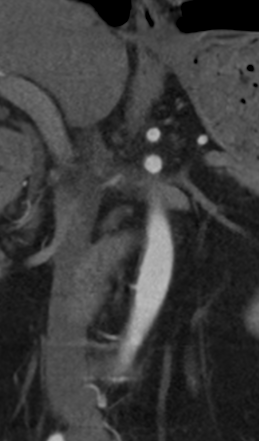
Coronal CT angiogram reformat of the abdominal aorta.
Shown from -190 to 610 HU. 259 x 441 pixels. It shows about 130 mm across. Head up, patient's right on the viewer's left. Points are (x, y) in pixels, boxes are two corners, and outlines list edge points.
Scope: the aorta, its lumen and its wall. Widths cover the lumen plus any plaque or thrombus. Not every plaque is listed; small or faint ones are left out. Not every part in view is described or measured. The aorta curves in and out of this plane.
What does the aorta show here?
[{"segment": "abdominal aorta", "location": "outline (153, 214) (163, 216) (168, 228) (172, 247) (168, 283) (161, 302) (141, 340) (131, 355) (124, 356) (122, 353) (125, 350) (124, 344) (128, 339) (136, 305) (135, 286) (138, 283) (147, 250) (148, 229)", "finding": "single lumen, without aneurysm or stenosis", "size": "greatest width here about 14 mm"}]